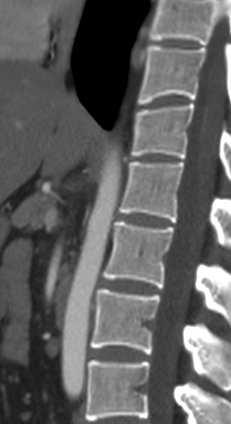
Sagittal CT angiography reformat of the abdominal aorta.
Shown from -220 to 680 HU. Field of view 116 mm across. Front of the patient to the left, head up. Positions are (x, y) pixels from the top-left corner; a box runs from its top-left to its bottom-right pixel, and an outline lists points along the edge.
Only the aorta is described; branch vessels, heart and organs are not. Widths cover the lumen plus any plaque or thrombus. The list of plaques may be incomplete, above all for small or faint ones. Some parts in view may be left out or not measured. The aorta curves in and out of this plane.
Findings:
Abdominal aorta outline (109, 163) (115, 163) (117, 168) (117, 186) (100, 262) (89, 295) (82, 363) (82, 389) (79, 394) (69, 394) (65, 379) (66, 313) (88, 238) (90, 220) (99, 198) (101, 183) (104, 176) (108, 174): normal, only partly in this plane.
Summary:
Normal aorta here.